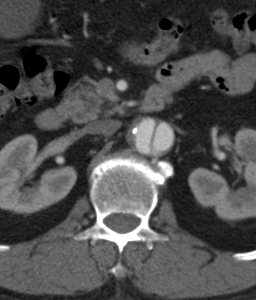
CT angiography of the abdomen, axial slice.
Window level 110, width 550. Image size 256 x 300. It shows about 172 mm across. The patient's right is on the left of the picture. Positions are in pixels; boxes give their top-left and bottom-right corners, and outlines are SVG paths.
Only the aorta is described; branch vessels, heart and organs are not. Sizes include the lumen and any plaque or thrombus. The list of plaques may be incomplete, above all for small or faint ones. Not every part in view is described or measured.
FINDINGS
Abdominal aorta x1=131 y1=119 x2=172 y2=155: dissection, with two lumens, 29 x 24 mm. True lumen: (x=144, y=137), on the right side. False lumen: (x=163, y=137), along the left wall, near 220 HU. Calcified plaque: (x=134, y=131), along the right wall.
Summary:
Dissection of the abdominal aorta. Calcified plaque.